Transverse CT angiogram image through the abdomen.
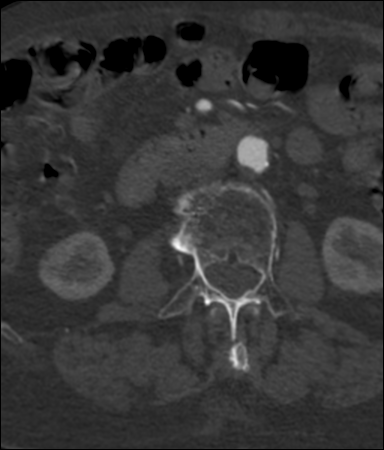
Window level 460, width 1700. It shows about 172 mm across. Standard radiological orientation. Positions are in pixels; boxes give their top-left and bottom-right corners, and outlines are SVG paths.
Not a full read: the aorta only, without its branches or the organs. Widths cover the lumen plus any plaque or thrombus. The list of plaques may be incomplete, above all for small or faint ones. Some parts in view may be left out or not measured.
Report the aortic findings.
[{"segment": "abdominal aorta", "location": "x1=234 y1=134 x2=267 y2=174", "finding": "not aneurysmal, dissected or narrowed", "size": "short axis about 15 mm (oblique cut)", "lumen": "outline M246 137H256V141L266 147V158L263 159L261 171L240 164L237 158L239 142Z", "non-calcified plaque or thrombus": "(x=245, y=170), on the posterior side, about 60 HU", "calcified plaque": "(x=265, y=163), along the left posterior wall"}]